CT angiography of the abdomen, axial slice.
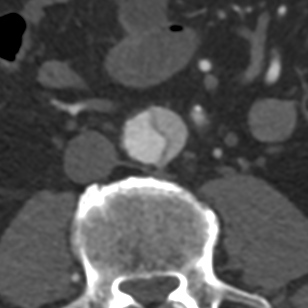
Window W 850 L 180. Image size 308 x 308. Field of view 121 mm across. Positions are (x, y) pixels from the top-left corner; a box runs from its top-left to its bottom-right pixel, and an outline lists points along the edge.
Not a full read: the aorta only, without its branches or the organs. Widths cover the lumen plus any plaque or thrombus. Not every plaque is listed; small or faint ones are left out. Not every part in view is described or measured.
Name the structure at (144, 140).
True lumen of the abdominal aorta.
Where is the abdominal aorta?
(124, 109)-(185, 163).
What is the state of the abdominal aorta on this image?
Dissection, with two lumens.
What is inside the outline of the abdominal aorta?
True lumen: (144, 140), on the right side. False lumen: outline (153, 109) (174, 114) (185, 128) (181, 147) (169, 159) (167, 153) (172, 140) (158, 128), along the left wall, near 230 HU.
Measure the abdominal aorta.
Measuring 25 by 21 mm.